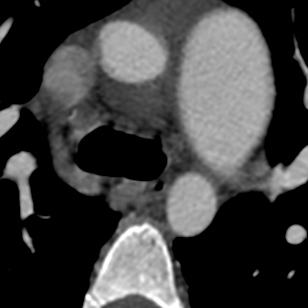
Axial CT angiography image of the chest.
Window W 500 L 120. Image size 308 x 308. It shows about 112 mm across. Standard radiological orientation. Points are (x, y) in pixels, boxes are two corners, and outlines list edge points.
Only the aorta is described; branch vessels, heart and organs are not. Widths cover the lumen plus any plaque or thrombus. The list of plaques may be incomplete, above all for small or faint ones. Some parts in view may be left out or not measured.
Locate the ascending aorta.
(101, 22)-(165, 80).
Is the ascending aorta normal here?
Normal.
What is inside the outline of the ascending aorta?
Lumen: about 200 HU.
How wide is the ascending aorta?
About 20 mm wide, cut at a slant.
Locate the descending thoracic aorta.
(168, 175)-(214, 233).
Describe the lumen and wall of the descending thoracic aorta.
Lumen: near 200 HU.
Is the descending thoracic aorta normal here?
Unremarkable.
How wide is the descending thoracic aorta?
About 17 mm wide, cut at a slant.